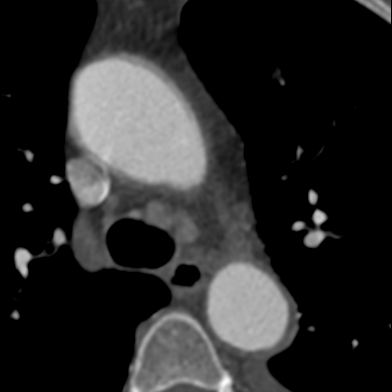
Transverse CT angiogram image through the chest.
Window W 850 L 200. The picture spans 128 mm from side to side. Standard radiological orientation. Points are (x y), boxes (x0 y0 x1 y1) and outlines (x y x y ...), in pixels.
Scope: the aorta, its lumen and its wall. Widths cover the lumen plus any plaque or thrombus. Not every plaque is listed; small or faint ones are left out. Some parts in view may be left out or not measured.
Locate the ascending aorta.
Outline (115 56 138 58 152 68 175 87 194 114 204 147 204 174 195 185 175 187 169 183 146 183 119 170 102 168 78 141 71 124 76 77 89 64).
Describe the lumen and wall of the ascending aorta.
Contrast-filled lumen: near 370 HU.
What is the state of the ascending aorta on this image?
No dissection or stenosis seen; the true width is hard to judge on this cut.
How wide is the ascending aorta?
Short axis about 34 mm (oblique cut).
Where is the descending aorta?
Outline (234 262 251 264 263 272 286 301 286 326 271 347 236 347 224 341 209 322 209 285 220 270).
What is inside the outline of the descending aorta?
Contrast-filled lumen: about 350 HU.
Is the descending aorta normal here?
Not aneurysmal, dissected or narrowed.
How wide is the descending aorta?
About 25 mm wide, cut at a slant.